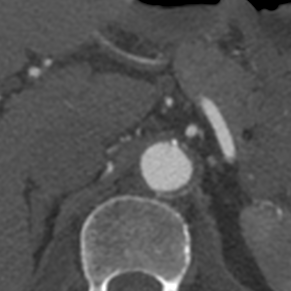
Axial CT angiogram image of the aorta.
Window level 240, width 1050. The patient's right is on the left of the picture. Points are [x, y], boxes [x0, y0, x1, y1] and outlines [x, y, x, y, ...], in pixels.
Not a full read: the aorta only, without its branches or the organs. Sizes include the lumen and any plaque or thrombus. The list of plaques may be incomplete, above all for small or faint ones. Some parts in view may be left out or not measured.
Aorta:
Aorta [140, 135, 191, 192]: not aneurysmal, dissected or narrowed. Patent lumen: about 450 HU.
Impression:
No aneurysm, dissection or stenosis here.